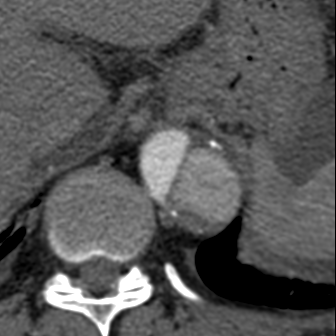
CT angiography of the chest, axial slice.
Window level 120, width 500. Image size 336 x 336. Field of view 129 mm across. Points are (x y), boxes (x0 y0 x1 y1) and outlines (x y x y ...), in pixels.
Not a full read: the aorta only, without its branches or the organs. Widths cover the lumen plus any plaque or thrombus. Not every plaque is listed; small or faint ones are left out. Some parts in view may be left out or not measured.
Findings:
Descending aorta (141 129 241 232): dissection, with two lumens, short axis about 32 mm (oblique cut). True lumen: outline (167 129 184 131 189 136 185 152 190 156 182 160 162 204 148 192 144 184 141 146 153 134), on the right anterior side, about 230 HU. False lumen: outline (197 148 220 155 227 168 237 176 237 206 233 207 234 213 225 220 214 220 211 215 204 217 193 211 189 203 179 206 180 170), on the left side, about 130 HU. Non-calcified wall material: outline (179 207 197 212 213 223 226 220 228 224 211 232 192 231 176 220), on the posterior side; outline (190 134 208 136 209 148 189 150), on the anterior side. Wall calcification: (213 144), along the left anterior wall.
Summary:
Dissection of the descending aorta. Aortic wall calcification.